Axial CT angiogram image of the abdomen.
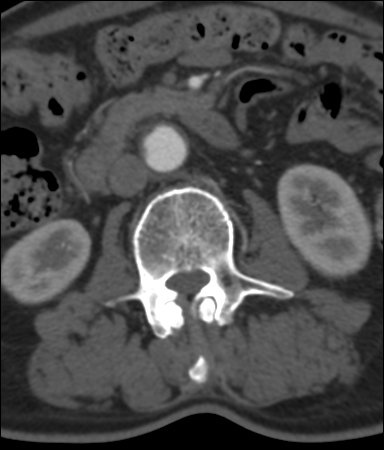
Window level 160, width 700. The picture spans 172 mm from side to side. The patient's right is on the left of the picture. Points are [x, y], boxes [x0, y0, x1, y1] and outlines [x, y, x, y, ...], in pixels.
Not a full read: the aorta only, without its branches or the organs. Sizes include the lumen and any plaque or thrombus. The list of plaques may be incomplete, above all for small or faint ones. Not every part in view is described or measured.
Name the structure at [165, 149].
Lumen of the abdominal aorta.
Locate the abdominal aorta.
[140, 126, 185, 170].
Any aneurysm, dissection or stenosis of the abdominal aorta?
Not aneurysmal, dissected or narrowed.
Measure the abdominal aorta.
Diameter about 20 mm.
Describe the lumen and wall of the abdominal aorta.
Lumen: near 300 HU. Non-calcified plaque or thrombus: [143, 150], on the right side.